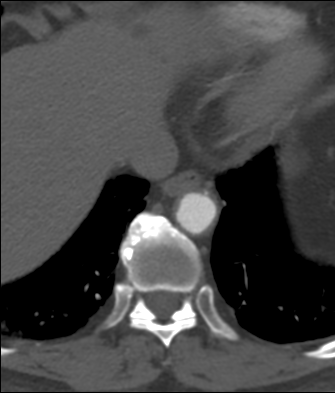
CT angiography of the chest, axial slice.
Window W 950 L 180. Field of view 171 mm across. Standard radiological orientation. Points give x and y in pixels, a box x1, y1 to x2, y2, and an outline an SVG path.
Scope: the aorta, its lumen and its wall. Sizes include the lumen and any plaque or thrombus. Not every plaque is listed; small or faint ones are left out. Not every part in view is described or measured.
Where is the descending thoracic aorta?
x1=173 y1=187 x2=218 y2=235.
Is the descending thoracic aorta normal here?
Not aneurysmal, dissected or narrowed.
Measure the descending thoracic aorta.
25 x 24 mm.
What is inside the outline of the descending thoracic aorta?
Lumen: outline M191 193L206 194L215 206V214L211 222L199 232L187 230L177 219L181 200L185 195Z. Non-calcified wall material: (x=176, y=203), on the right anterior side, near 70 HU.